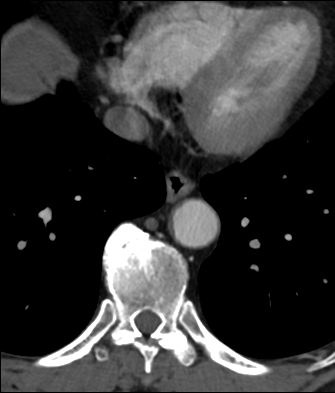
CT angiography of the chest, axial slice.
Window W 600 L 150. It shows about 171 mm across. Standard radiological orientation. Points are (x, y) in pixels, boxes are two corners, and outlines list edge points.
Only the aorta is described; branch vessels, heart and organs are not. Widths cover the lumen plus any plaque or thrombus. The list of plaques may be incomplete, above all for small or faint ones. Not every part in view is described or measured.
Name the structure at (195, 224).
Lumen of the descending aorta.
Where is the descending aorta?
Outline (189, 200) (200, 200) (214, 212) (216, 231) (206, 244) (182, 244) (170, 231) (170, 215) (180, 204).
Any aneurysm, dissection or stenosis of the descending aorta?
Single lumen, without aneurysm or stenosis.
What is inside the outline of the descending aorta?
Lumen: about 240 HU.
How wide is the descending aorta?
25 x 24 mm.